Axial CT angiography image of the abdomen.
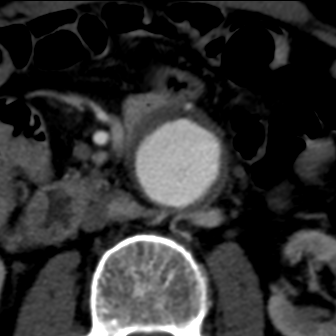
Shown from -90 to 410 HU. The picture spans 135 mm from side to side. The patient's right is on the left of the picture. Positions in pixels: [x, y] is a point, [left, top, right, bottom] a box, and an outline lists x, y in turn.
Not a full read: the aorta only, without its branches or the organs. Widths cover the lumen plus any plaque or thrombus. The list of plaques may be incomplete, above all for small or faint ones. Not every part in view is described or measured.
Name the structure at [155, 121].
Non-calcified plaque or thrombus in the abdominal aorta.
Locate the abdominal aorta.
Outline [167, 105, 187, 105, 199, 110, 219, 130, 227, 147, 226, 175, 221, 187, 212, 198, 192, 208, 172, 208, 146, 199, 133, 186, 126, 169, 125, 144, 133, 127, 155, 110].
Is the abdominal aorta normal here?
Aneurysmal dilatation.
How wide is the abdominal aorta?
Diameter about 42 mm.
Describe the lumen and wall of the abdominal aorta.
Patent lumen: outline [177, 120, 188, 120, 209, 132, 216, 139, 219, 149, 216, 177, 202, 194, 184, 206, 173, 206, 153, 199, 136, 174, 136, 154, 141, 144, 160, 127], about 250 HU. Non-calcified plaque or thrombus: [155, 121], nearly circumferential.